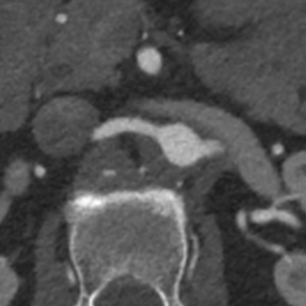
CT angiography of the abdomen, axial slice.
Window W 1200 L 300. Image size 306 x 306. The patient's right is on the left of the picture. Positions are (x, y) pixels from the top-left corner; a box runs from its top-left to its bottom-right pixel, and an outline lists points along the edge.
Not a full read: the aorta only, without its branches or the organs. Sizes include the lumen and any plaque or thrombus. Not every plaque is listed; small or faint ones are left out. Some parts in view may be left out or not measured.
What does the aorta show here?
Abdominal aorta: (138, 122)-(213, 179)
- finding: dissected, with a true and a false lumen
- true lumen: outline (145, 123) (157, 127) (184, 124) (201, 141) (208, 141) (213, 150) (189, 165) (175, 165) (168, 160) (154, 137) (139, 131), on the left anterior side, about 520 HU
- false lumen: (155, 159), along the right posterior wall, near 60 HU